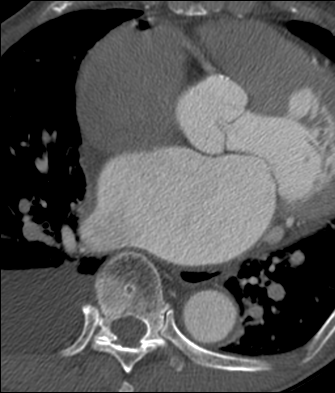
Transverse CT angiography image through the chest.
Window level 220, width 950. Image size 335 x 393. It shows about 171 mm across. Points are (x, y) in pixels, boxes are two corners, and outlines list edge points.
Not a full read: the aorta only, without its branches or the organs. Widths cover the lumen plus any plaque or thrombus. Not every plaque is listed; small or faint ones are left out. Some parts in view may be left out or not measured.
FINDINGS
Descending aorta outline (202, 291) (222, 293) (231, 301) (236, 310) (232, 328) (224, 337) (216, 341) (198, 340) (187, 330) (185, 325) (183, 308) (191, 296): single lumen, without aneurysm or stenosis, diameter about 27 mm. Patent lumen: about 300 HU.
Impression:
No aneurysm, dissection or stenosis here.